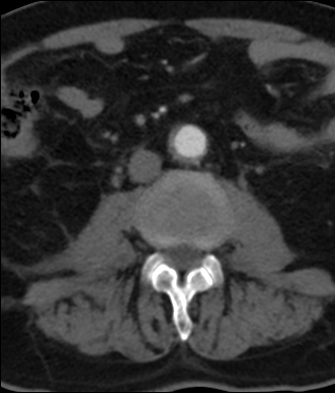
Axial CT angiogram image of the abdomen.
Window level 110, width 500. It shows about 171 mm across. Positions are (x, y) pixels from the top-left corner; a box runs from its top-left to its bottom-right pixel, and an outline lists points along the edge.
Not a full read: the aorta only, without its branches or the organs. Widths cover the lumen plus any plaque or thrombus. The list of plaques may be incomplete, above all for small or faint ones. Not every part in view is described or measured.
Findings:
Abdominal aorta (168, 123)-(206, 164): no aneurysm, dissection or stenosis, measuring 22 by 20 mm. Lumen: outline (187, 126) (198, 130) (205, 138) (202, 152) (194, 156) (181, 154) (176, 146) (177, 135), about 230 HU. Non-calcified plaque or thrombus: outline (182, 123) (185, 126) (175, 137) (177, 151) (187, 157) (203, 154) (201, 159) (192, 164) (183, 164) (174, 159) (168, 146) (169, 134) (174, 127), along the right posterior wall.
Conclusion:
No aneurysm, dissection or stenosis here. Atherosclerosis, with non-calcified plaque or thrombus.